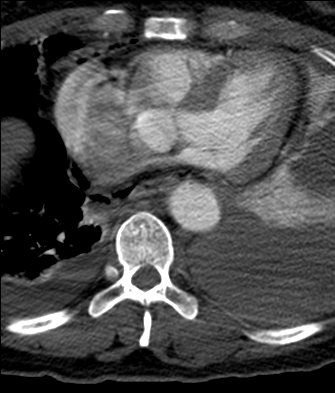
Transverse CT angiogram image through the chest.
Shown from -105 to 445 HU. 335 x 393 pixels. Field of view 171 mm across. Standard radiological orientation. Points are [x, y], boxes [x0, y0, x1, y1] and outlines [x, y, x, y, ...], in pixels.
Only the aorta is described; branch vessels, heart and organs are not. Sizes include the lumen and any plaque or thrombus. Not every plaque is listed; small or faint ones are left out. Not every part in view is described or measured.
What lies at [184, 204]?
Contrast-filled lumen of the descending thoracic aorta.
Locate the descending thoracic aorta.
Outline [184, 182, 195, 182, 205, 186, 215, 195, 219, 207, 219, 219, 209, 230, 188, 230, 170, 212, 170, 194].
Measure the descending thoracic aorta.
Measuring 28 by 23 mm.
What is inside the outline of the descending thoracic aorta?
Contrast-filled lumen: near 280 HU.
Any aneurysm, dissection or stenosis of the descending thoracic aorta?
Not aneurysmal, dissected or narrowed.